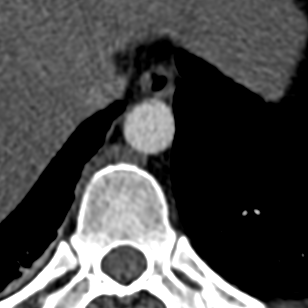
CT angiography of the aorta, axial slice.
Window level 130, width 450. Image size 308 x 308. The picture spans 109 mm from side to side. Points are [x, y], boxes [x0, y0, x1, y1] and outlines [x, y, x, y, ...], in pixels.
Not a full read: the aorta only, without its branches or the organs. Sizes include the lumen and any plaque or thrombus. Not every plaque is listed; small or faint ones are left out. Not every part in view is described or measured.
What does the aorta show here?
Aorta: outline [145, 100, 160, 100, 170, 110, 174, 123, 172, 139, 157, 152, 135, 150, 124, 135, 126, 115]
- finding: normal
- size: about 19 mm across